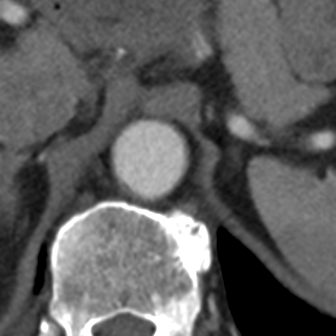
Transverse CT angiogram image through the aorta.
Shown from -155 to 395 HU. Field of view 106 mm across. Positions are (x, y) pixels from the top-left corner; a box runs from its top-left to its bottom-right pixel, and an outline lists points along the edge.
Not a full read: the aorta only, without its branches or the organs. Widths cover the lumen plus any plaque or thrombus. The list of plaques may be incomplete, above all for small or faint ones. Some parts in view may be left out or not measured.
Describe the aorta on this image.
Aorta: (111, 121)-(184, 201)
- finding: single lumen, without aneurysm or stenosis
- size: 26 x 23 mm